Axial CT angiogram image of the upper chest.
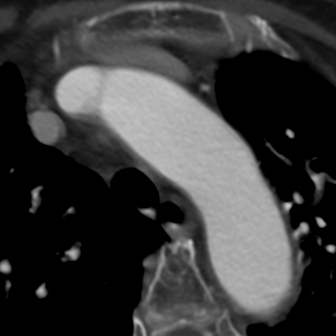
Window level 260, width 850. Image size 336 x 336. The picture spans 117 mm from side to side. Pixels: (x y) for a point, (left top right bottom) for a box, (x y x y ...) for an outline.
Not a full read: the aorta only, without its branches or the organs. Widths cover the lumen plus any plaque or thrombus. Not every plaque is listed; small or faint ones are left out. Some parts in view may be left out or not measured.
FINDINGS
Aortic arch outline (115 68 148 72 178 85 213 112 246 145 283 222 288 243 288 288 273 307 265 311 249 311 228 294 214 272 207 224 191 195 143 159 99 115 99 74): single lumen, without aneurysm or stenosis, cut lengthwise, about 27 mm wide.
Conclusion:
No aneurysm, dissection or stenosis here.